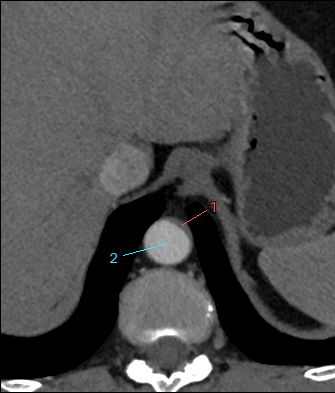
CT angiography of the aorta, axial slice.
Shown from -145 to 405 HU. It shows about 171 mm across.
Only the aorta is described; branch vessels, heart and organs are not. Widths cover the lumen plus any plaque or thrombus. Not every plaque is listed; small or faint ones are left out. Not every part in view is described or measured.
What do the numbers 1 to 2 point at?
1. Non-calcified wall material in the aorta.
2. Patent lumen of the aorta.
No aneurysm, dissection or stenosis here. Atherosclerosis, with non-calcified plaque or thrombus.